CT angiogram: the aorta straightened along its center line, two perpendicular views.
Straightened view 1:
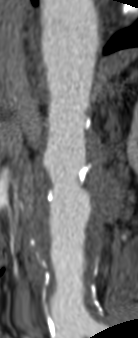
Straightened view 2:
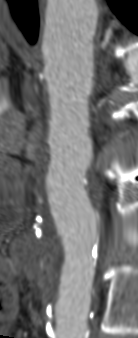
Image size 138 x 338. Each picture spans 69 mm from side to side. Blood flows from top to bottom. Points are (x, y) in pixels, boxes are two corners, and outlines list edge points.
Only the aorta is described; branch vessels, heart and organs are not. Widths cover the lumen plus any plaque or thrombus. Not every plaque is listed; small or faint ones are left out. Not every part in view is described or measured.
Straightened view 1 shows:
[{"segment": "aorta from the diaphragm to the abdominal part", "location": "(37, 0)-(102, 123)", "finding": "no dissection or stenosis seen; the true width is hard to judge on this cut", "size": "up to about 27 mm wide on this picture", "non-calcified wall material": "(40, 57); (95, 2)"},
{"segment": "abdominal aorta", "location": "(32, 118)-(110, 337)", "finding": "aneurysmal dilatation", "size": "greatest width here about 34 mm", "contrast-filled lumen": "(64, 162), near 230 HU", "non-calcified wall material": "(42, 231); (91, 153); (95, 220)", "calcified plaque": "(50, 197); (51, 325); (82, 174); (93, 289); (96, 303)"}]
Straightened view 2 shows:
[{"segment": "aorta from the diaphragm to the abdominal part", "location": "(39, 0)-(103, 135)", "finding": "no dissection or stenosis seen; the true width is hard to judge on this cut", "size": "up to about 28 mm wide on this picture", "non-calcified wall material": "(44, 4); (96, 50)"},
{"segment": "abdominal aorta", "location": "(31, 107)-(100, 337)", "finding": "aneurysmal", "size": "greatest width here about 31 mm", "contrast-filled lumen": "(65, 187)", "non-calcified wall material": "(52, 254); (92, 186)", "calcified plaque": "(38, 231); (49, 330); (94, 252)"}]
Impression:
Aneurysm of the abdominal aorta. Calcified and non-calcified wall material.